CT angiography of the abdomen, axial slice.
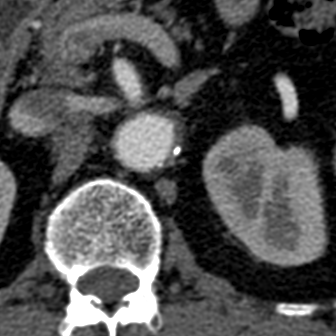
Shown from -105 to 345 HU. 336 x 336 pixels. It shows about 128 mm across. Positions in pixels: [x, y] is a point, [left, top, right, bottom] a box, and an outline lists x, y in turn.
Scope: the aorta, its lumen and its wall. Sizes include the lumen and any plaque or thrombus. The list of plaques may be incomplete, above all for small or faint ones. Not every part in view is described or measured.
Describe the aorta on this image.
Abdominal aorta: outline [139, 117, 159, 117, 171, 124, 173, 151, 162, 165, 139, 169, 128, 165, 119, 156, 119, 131]
- finding: not aneurysmal, dissected or narrowed
- size: diameter about 21 mm